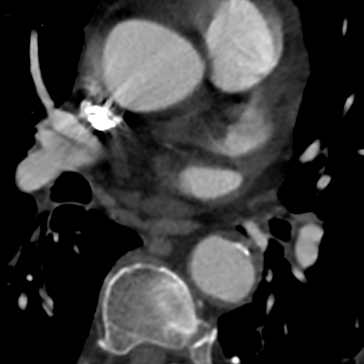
CT angiography of the chest, axial slice.
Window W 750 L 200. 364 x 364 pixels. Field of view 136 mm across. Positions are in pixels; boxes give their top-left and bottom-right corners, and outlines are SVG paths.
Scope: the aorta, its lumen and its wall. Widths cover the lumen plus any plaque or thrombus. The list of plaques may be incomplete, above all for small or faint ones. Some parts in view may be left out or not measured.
FINDINGS
Proximal ascending aorta x1=102 y1=21 x2=202 y2=108: borderline calibre; not dissected or narrowed, 38 x 33 mm.
Descending thoracic aorta x1=192 y1=235 x2=258 y2=299: no aneurysm, dissection or stenosis, 25 x 24 mm. Contrast-filled lumen: near 290 HU. Non-calcified plaque or thrombus: (x=255, y=261), on the left side, near 50 HU. Wall calcification: (x=246, y=252), on the left anterior side.
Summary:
Borderline calibre of the proximal ascending aorta. Atherosclerosis, with calcified and non-calcified wall material.